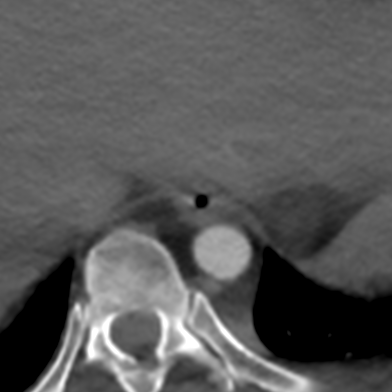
Transverse CT angiography image through the aorta.
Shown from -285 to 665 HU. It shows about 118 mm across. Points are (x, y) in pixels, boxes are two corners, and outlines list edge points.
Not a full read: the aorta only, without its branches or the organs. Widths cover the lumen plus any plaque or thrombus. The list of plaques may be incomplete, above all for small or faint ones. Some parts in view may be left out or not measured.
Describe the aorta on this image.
Aorta: outline (209, 229) (230, 229) (248, 245) (248, 258) (231, 277) (218, 277) (197, 258) (197, 241)
- finding: normal
- size: measuring 16 by 14 mm